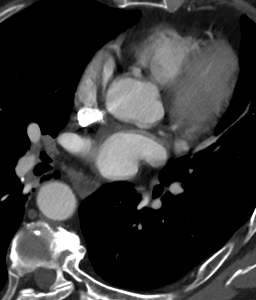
Axial CT angiography image of the chest.
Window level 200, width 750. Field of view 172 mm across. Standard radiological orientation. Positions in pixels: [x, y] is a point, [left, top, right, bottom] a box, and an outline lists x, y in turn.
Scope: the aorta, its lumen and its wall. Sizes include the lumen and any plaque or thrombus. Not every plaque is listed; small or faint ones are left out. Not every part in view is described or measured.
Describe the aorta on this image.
Descending thoracic aorta outline [54, 183, 65, 184, 71, 190, 75, 199, 75, 207, 72, 213, 60, 220, 54, 220, 47, 217, 37, 203, 38, 193]: no aneurysm, dissection or stenosis, about 26 mm across.